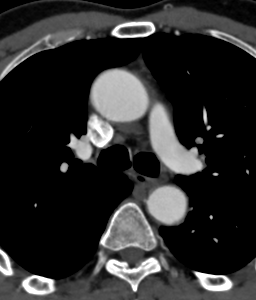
Axial CT angiogram image of the chest.
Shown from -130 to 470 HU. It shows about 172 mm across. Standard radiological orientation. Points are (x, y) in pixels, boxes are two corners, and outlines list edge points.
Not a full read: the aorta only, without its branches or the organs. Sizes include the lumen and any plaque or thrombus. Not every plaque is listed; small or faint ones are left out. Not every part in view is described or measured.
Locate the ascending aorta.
Outline (110, 70) (123, 70) (130, 73) (143, 86) (147, 95) (147, 106) (140, 116) (131, 120) (111, 120) (103, 116) (93, 104) (93, 85) (103, 73).
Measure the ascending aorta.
39 x 34 mm.
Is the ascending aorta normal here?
Borderline in width, below aneurysm size; no dissection or stenosis.
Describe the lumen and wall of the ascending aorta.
Lumen: near 310 HU.
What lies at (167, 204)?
Lumen of the descending aorta.
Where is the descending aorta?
Outline (164, 186) (178, 189) (185, 198) (185, 210) (183, 215) (178, 220) (171, 223) (166, 223) (157, 219) (149, 211) (147, 204) (150, 195) (156, 189).
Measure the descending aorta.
Diameter about 26 mm.
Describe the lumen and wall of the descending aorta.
Lumen: about 310 HU.
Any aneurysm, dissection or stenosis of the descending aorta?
No aneurysm, dissection or stenosis.